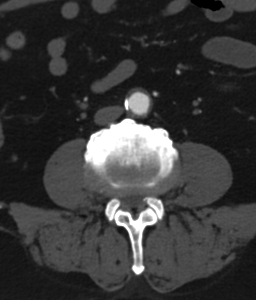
CT angiogram of the abdomen, axial slice.
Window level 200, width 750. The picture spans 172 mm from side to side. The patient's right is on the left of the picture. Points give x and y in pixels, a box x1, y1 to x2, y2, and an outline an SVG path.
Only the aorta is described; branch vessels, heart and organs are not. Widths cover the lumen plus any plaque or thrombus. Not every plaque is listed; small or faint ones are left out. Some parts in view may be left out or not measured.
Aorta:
Abdominal aorta x1=124 y1=89 x2=152 y2=117: not aneurysmal, dissected or narrowed, measuring 20 by 19 mm. Lumen: outline M137 91L142 92L149 98V106L144 115L133 114L129 106L130 95Z. Calcified plaque: (x=126, y=104), along the right wall.
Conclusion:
No aneurysm, dissection or stenosis here. Atherosclerosis, with aortic wall calcification.